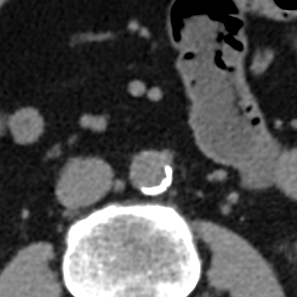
Axial CT image of the abdomen.
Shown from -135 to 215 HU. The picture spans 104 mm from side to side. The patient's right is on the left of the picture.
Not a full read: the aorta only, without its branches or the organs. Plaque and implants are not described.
In view: abdominal aorta.
IMPRESSION
This is an unenhanced scan. The aortic blood measures about 50 HU. No aortic aneurysm.